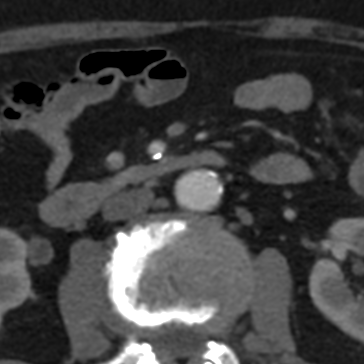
Transverse CT angiogram image through the abdomen.
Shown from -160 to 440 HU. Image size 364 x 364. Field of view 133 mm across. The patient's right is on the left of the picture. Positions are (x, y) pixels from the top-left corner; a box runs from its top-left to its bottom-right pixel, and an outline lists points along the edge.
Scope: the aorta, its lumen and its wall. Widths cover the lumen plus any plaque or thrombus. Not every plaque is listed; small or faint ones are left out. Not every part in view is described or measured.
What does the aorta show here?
Abdominal aorta (177, 167)-(220, 210): no aneurysm, dissection or stenosis, measuring 17 by 15 mm. Lumen: about 210 HU.